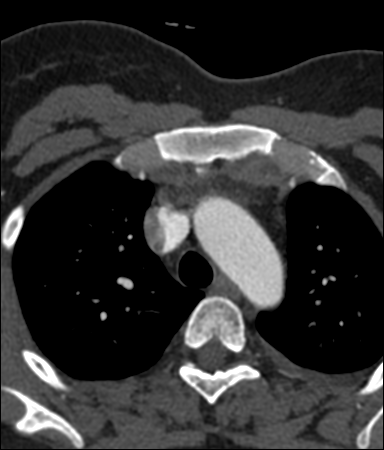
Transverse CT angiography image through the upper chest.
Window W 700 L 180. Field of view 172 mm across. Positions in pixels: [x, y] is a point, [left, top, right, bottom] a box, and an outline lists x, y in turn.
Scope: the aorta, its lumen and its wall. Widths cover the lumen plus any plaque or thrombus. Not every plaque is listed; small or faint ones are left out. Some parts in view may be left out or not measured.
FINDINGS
Aortic arch outline [209, 201, 227, 201, 233, 204, 244, 212, 267, 238, 284, 272, 284, 287, 273, 302, 258, 303, 252, 300, 222, 269, 203, 244, 198, 236, 195, 213]: unremarkable, seen along its length, about 24 mm in width.
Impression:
Normal aorta here.